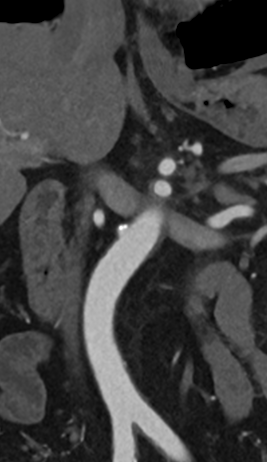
CT angiogram of the abdomen, coronal view.
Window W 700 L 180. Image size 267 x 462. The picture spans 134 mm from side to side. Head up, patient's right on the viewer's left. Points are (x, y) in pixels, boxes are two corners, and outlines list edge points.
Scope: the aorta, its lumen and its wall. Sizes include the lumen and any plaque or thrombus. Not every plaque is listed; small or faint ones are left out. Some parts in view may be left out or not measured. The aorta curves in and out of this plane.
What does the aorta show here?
Abdominal aorta outline (150, 211) (155, 211) (160, 218) (155, 240) (120, 288) (113, 302) (110, 329) (112, 342) (132, 388) (162, 421) (113, 421) (88, 353) (85, 304) (96, 268) (120, 239) (117, 228) (135, 223) (142, 214): no aneurysm, dissection or stenosis, up to about 16 mm wide on this picture. Wall calcification: (121, 227).
Right iliac artery (113, 422)-(134, 460): not aneurysmal, dissected or narrowed.